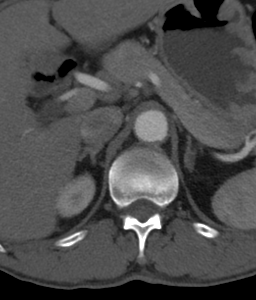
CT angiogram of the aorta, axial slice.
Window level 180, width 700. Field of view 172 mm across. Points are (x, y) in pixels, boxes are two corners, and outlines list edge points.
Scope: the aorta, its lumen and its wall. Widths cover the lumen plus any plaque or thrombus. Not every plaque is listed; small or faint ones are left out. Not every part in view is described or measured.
Findings:
Aorta (134, 107)-(170, 143): single lumen, without aneurysm or stenosis, diameter about 25 mm. Patent lumen: outline (150, 110) (159, 111) (165, 117) (167, 128) (166, 134) (160, 140) (143, 140) (136, 133) (135, 123) (137, 117) (143, 112).
IMPRESSION
No aneurysm, dissection or stenosis here.